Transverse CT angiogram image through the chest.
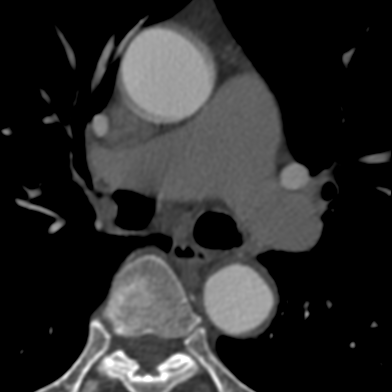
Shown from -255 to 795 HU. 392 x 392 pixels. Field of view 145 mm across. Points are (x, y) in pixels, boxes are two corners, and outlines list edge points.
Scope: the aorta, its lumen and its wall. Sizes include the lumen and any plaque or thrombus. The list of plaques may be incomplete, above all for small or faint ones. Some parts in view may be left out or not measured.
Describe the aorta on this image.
Ascending aorta: outline (151, 29) (171, 31) (183, 38) (200, 55) (208, 70) (208, 93) (189, 114) (162, 116) (149, 112) (127, 90) (123, 81) (125, 55) (130, 45)
- finding: single lumen, without aneurysm or stenosis
- size: about 32 mm across
Descending aorta: outline (241, 264) (258, 267) (266, 273) (275, 301) (269, 321) (249, 334) (229, 332) (219, 326) (205, 303) (207, 282) (223, 269)
- finding: single lumen, without aneurysm or stenosis
- size: about 26 mm across
- patent lumen: near 410 HU